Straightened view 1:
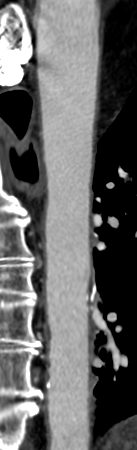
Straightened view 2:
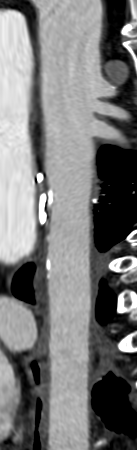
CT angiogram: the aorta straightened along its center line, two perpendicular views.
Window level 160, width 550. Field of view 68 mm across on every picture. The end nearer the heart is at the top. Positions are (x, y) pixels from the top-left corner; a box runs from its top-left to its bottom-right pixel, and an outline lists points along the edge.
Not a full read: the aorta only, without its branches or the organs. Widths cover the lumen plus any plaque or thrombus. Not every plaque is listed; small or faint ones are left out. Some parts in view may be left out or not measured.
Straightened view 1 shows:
Aorta from the ascending part to the descending thoracic part (37, 0)-(98, 449): single lumen, without aneurysm or stenosis, greatest width here about 30 mm. Non-calcified wall material: (49, 333). Calcified plaque: (48, 385).
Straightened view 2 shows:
Aorta from the ascending part to the descending thoracic part outline (33, 0) (99, 0) (99, 72) (113, 88) (111, 95) (99, 98) (106, 104) (102, 113) (92, 113) (109, 127) (112, 136) (91, 137) (89, 161) (86, 449) (50, 449) (49, 443) (52, 314) (45, 259) (53, 213) (47, 194) (40, 10): single lumen, without aneurysm or stenosis, up to about 30 mm wide on this picture. Calcified plaque: (48, 264); (50, 200).
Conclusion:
No aneurysm, dissection or stenosis here. Atherosclerosis, with calcified plaque and non-calcified plaque or thrombus.